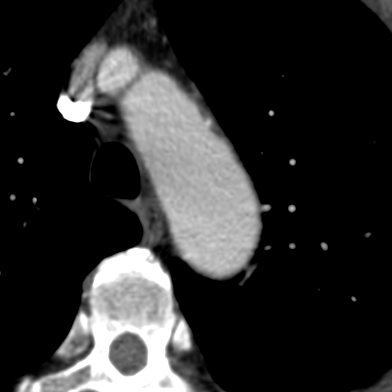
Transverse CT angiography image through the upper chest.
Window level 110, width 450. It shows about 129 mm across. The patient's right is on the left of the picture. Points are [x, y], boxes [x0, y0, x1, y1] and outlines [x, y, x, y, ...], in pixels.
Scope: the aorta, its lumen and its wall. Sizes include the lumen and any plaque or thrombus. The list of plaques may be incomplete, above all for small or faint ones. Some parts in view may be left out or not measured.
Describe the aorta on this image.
Aortic arch outline [148, 73, 160, 73, 175, 84, 210, 125, 210, 131, 228, 149, 234, 164, 251, 184, 257, 231, 244, 262, 230, 272, 209, 272, 197, 266, 182, 253, 174, 237, 156, 180, 133, 137, 125, 109, 127, 92]: not aneurysmal, dissected or narrowed, cut lengthwise, about 28 mm wide.